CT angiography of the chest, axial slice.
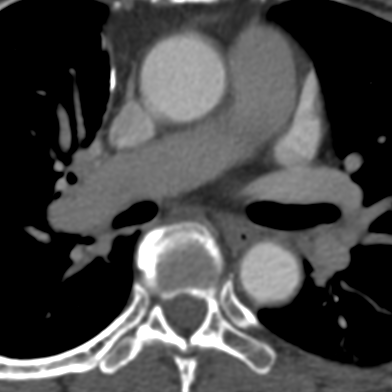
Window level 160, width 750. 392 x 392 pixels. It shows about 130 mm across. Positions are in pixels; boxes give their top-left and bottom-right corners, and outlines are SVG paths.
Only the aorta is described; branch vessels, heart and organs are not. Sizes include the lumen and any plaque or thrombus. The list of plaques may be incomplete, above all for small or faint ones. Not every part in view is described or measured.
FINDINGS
Ascending aorta x1=142 y1=36 x2=224 y2=120: normal, 29 x 27 mm. Contrast-filled lumen: about 280 HU.
Descending aorta x1=241 y1=243 x2=297 y2=301: unremarkable, measuring 20 by 19 mm. Contrast-filled lumen: about 300 HU.
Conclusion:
Normal aorta here.